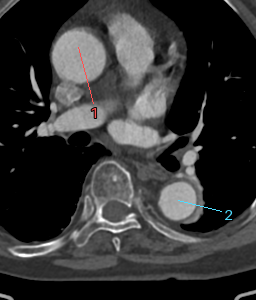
Axial CT angiogram image of the chest.
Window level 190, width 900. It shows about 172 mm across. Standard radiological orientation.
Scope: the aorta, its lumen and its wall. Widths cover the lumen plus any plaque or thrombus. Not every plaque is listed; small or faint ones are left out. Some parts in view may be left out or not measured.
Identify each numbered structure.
1. Lumen of the ascending aorta.
2. Lumen of the descending thoracic aorta.
No aneurysm, dissection or stenosis here. Atherosclerosis, with non-calcified plaque or thrombus.